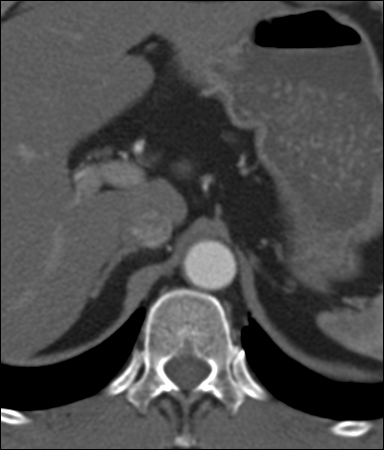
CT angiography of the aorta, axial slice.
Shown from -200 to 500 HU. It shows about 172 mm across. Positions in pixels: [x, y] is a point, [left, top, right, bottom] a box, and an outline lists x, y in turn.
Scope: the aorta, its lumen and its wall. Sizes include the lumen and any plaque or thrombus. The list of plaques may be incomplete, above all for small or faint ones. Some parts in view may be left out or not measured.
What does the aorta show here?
Aorta: [186, 243, 233, 287]
- finding: not aneurysmal, dissected or narrowed
- size: measuring 22 by 20 mm